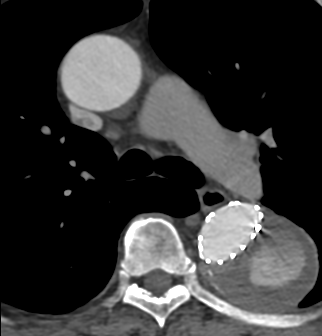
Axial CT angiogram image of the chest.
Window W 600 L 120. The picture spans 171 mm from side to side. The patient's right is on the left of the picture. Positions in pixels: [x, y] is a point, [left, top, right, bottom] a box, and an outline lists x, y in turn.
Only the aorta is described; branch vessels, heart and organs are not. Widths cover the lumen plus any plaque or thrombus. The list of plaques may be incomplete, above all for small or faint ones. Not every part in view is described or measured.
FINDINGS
Ascending aorta [62, 36, 140, 110]: mild dilatation, measuring 43 by 40 mm.
Descending aorta [200, 203, 316, 311]: aneurysm with dissection, 66 x 53 mm. True lumen: outline [244, 203, 258, 212, 259, 219, 245, 221, 252, 227, 247, 232, 248, 242, 242, 240, 237, 244, 238, 253, 231, 250, 227, 259, 213, 262, 204, 255, 203, 225, 212, 221, 216, 210, 224, 206, 232, 210], on the right anterior side, near 290 HU. False lumen: [266, 264], on the left posterior side, near 180 HU. Non-calcified plaque or thrombus: [281, 241], along the left anterior wall, about 60 HU. Bright stent struts ring the lumen.
Summary:
Mild dilatation of the ascending aorta. Aneurysm with dissection of the descending aorta. The ascending aorta is spared here and on the rest of the scan: Stanford type B.